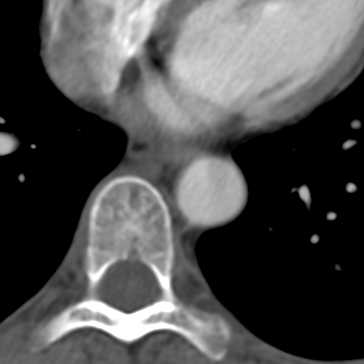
Transverse CT angiography image through the chest.
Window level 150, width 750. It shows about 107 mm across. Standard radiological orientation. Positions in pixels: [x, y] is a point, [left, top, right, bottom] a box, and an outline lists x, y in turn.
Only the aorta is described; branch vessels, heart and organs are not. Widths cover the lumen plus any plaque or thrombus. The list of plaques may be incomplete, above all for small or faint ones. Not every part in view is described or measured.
Aorta:
Descending aorta [176, 157, 244, 222]: unremarkable, measuring 20 by 19 mm. Lumen: about 280 HU.
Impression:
Normal aorta here.